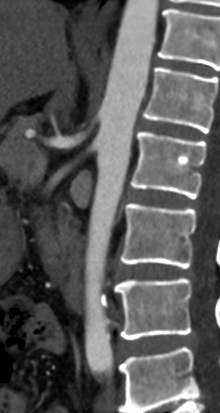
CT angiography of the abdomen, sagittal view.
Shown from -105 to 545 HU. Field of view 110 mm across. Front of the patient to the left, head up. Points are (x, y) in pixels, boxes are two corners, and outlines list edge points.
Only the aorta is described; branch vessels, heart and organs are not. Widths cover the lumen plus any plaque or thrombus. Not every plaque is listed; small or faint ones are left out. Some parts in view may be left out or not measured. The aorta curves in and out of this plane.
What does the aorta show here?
Aorta from the descending thoracic part to the abdominal part outline (128, 0) (158, 0) (158, 5) (144, 94) (135, 114) (130, 154) (109, 228) (100, 284) (112, 363) (109, 370) (92, 370) (85, 345) (87, 254) (99, 177) (99, 155) (92, 144) (100, 130) (97, 114) (107, 91): not aneurysmal, dissected or narrowed, up to about 19 mm wide on this picture. Wall calcification: (103, 301).